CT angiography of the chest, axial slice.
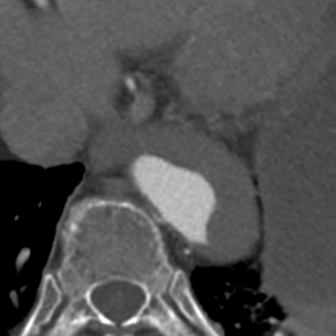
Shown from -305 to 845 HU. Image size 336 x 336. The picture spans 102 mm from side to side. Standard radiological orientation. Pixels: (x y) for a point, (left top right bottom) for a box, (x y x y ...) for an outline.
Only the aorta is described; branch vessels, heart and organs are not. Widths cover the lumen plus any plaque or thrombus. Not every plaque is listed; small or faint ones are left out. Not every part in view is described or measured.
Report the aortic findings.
Descending aorta outline (134 124 168 124 188 130 205 141 214 141 246 171 255 200 255 233 244 253 234 258 210 258 156 215 154 206 143 196 132 173 114 151 116 137): dissection, cut lengthwise, about 28 mm wide. True lumen: outline (141 155 155 155 174 166 194 170 210 184 208 191 215 193 215 208 206 224 205 245 190 242 170 222 159 218 160 212 134 182 132 164), near 520 HU. False lumen: (234 203), near 80 HU.